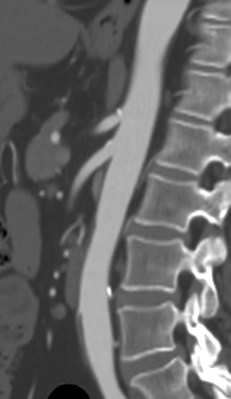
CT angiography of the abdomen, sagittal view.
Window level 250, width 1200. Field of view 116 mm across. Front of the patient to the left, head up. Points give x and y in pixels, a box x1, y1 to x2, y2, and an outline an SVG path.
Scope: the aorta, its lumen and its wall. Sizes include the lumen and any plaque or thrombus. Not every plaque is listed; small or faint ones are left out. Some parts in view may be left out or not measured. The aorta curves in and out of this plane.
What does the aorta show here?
Aorta from the descending thoracic part to the abdominal part outline M147 0H190L168 43V54L161 59L154 125L111 256L108 284L113 294L107 301L114 343L115 380H111L94 375L85 364L80 278L92 214L97 210L112 141L118 135L116 109L124 104L130 88L140 17Z: not aneurysmal, dissected or narrowed, greatest width here about 19 mm. Calcified plaque: (x=108, y=290); (x=119, y=112).